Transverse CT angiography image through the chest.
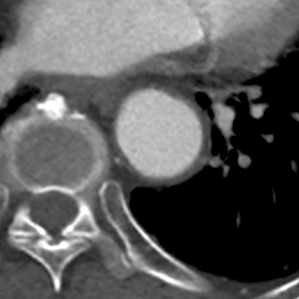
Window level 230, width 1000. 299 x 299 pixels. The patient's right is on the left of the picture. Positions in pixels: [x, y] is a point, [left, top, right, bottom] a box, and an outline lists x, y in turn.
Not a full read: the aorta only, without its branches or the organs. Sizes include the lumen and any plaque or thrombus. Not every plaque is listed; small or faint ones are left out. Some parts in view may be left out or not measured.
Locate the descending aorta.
[114, 85, 205, 183].
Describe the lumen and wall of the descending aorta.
Lumen: about 460 HU.
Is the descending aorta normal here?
No dissection or stenosis seen.